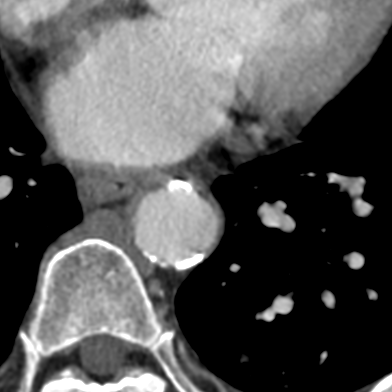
CT angiography of the chest, axial slice.
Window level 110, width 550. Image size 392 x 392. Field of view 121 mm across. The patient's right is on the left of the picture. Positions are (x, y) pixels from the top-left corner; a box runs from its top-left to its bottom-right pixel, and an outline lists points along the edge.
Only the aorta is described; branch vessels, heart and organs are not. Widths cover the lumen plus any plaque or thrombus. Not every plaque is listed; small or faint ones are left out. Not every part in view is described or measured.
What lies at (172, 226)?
Lumen of the descending thoracic aorta.
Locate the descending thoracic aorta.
(136, 180)-(214, 271).
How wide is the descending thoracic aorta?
28 x 24 mm.
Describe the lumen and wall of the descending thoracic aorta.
Lumen: about 230 HU. Wall calcification: (153, 258), on the right posterior side; (183, 184), on the anterior side; (187, 263), on the left posterior side.
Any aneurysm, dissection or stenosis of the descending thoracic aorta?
No aneurysm, dissection or stenosis.